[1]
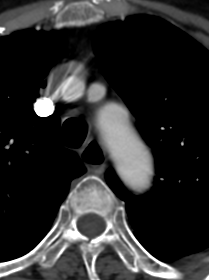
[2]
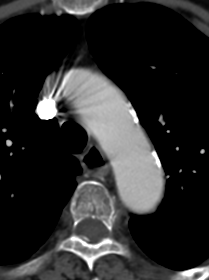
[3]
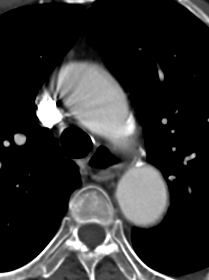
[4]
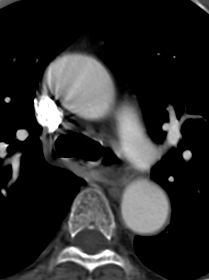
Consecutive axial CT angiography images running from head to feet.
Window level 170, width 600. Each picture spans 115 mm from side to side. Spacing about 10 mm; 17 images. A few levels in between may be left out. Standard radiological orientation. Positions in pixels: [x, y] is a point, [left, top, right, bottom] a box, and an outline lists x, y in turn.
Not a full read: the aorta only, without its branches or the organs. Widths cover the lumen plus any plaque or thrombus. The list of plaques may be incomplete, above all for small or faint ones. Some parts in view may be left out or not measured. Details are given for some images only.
Image 1. Aortic arch outline [108, 104, 115, 104, 125, 111, 131, 131, 148, 154, 151, 172, 148, 175, 148, 181, 142, 187, 133, 187, 118, 173, 115, 161, 104, 141, 98, 124, 98, 115]: no aneurysm, dissection or stenosis, seen along its length, about 18 mm in width.
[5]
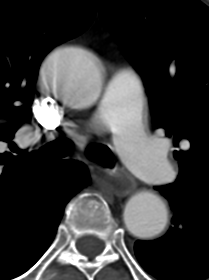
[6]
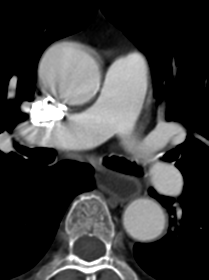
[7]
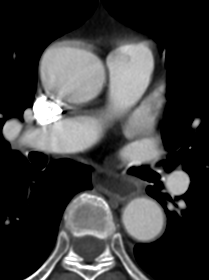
Image 7. Proximal ascending aorta [41, 41, 103, 102]: no aneurysm, dissection or stenosis, diameter about 34 mm. Descending thoracic aorta [124, 198, 161, 239]: not aneurysmal, dissected or narrowed, about 22 mm across.
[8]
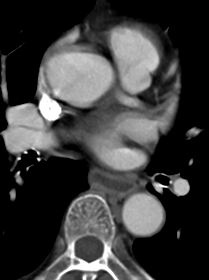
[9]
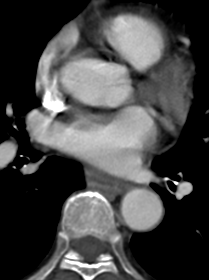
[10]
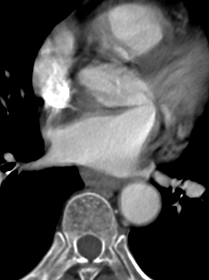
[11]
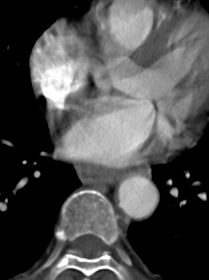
Image 8. Proximal ascending aorta [49, 46, 112, 104]: single lumen, without aneurysm or stenosis, about 33 mm across. Descending thoracic aorta [124, 194, 161, 233]: no aneurysm, dissection or stenosis, 23 x 21 mm.
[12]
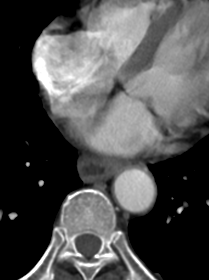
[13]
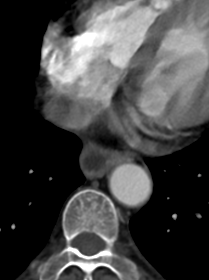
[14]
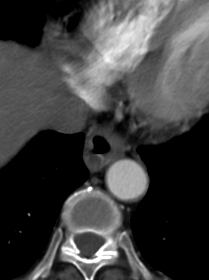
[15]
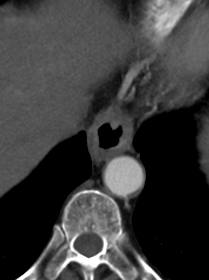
Image 13. Descending thoracic aorta [110, 165, 149, 205]: not aneurysmal, dissected or narrowed, measuring 24 by 21 mm.
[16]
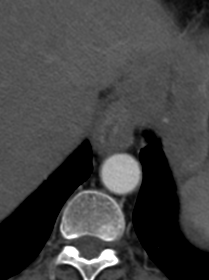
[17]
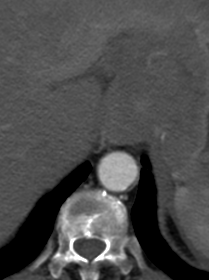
Image 16. Aorta [103, 155, 138, 192]: single lumen, without aneurysm or stenosis, diameter about 21 mm.
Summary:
No aneurysm, dissection or stenosis on these images. Atherosclerosis, with calcified plaque and non-calcified plaque or thrombus.